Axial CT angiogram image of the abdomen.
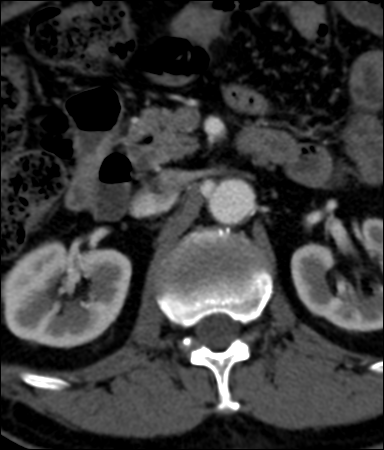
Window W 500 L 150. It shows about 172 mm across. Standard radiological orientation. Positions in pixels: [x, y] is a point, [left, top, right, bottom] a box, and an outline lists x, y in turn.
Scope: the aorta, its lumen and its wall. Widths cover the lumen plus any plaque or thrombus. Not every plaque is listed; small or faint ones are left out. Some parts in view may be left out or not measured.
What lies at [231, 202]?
Patent lumen of the abdominal aorta.
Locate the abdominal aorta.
[207, 182, 255, 224].
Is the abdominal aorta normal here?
No aneurysm, dissection or stenosis.
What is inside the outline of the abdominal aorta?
Patent lumen: near 240 HU.
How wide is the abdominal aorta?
Measuring 22 by 19 mm.